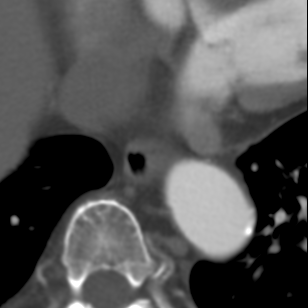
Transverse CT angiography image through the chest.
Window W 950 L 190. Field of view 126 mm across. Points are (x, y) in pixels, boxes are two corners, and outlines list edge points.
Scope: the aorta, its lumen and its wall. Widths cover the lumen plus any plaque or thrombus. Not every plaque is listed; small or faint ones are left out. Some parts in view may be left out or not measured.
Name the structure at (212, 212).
Contrast-filled lumen of the descending aorta.
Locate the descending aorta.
(165, 161)-(256, 256).
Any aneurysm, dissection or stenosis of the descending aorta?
Wider than usual; no dissection or stenosis.
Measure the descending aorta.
About 31 mm wide, cut at a slant.
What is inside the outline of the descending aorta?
Contrast-filled lumen: about 430 HU. Calcified plaque: (248, 231), on the left posterior side.